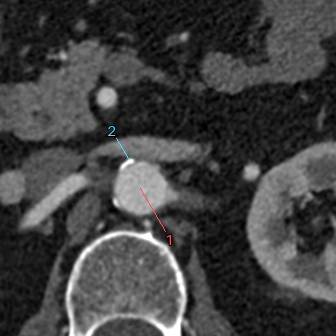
Transverse CT angiogram image through the abdomen.
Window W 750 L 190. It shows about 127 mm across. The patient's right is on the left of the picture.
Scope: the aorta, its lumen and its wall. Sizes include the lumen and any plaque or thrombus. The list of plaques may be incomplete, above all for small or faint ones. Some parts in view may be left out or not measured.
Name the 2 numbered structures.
1. Patent lumen of the abdominal aorta.
2. Calcified plaque in the abdominal aorta.
No aneurysm, dissection or stenosis here. Atherosclerosis, with calcified plaque.